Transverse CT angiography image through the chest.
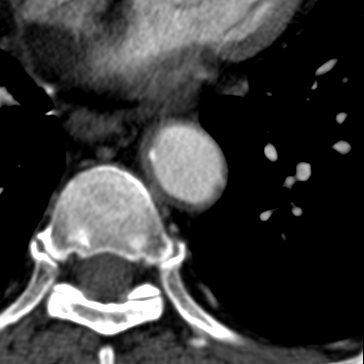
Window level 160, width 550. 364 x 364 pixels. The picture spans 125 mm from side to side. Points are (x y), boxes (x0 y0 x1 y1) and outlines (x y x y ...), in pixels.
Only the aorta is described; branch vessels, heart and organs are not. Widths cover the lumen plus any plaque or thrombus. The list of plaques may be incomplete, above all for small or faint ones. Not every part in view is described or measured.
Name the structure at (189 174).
Contrast-filled lumen of the descending aorta.
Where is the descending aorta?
(141 117 228 207).
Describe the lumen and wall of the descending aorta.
Contrast-filled lumen: (189 174), near 270 HU. Non-calcified wall material: outline (154 128 158 133 148 148 148 160 162 187 161 192 149 184 141 166 143 143), along the right wall; (220 189), on the left posterior side. Calcified plaque: (152 155), on the right side.
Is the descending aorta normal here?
Mildly dilated; no dissection or stenosis.
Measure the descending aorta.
Measuring 33 by 29 mm.